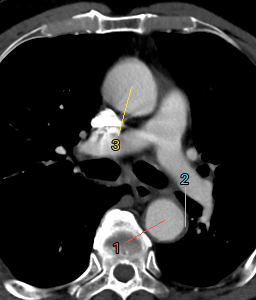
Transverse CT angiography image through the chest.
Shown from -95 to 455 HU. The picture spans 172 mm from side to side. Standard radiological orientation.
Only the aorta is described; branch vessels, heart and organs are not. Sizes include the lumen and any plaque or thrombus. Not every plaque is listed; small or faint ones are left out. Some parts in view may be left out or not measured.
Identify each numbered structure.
1. Contrast-filled lumen of the descending thoracic aorta.
2. Non-calcified plaque or thrombus in the descending thoracic aorta.
3. Contrast-filled lumen of the ascending aorta.
Borderline calibre of the ascending aorta. Atherosclerosis, with non-calcified plaque or thrombus.